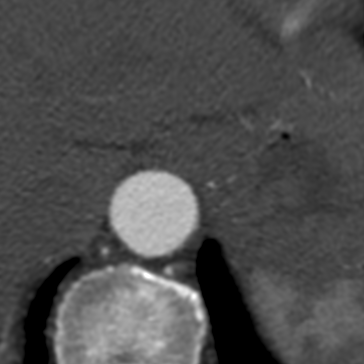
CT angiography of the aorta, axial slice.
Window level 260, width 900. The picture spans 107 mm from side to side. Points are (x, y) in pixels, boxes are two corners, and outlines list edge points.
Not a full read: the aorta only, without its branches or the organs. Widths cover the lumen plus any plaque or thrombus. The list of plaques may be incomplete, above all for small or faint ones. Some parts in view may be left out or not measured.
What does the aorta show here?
Aorta outline (140, 174) (173, 176) (194, 200) (192, 227) (163, 253) (136, 251) (112, 222) (112, 202) (117, 190): not aneurysmal, dissected or narrowed, 24 x 23 mm. Lumen: near 450 HU.